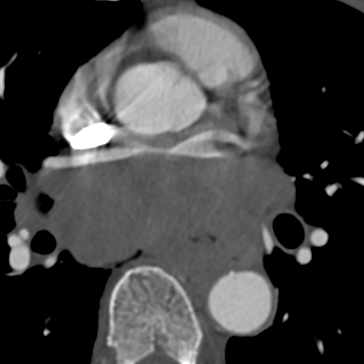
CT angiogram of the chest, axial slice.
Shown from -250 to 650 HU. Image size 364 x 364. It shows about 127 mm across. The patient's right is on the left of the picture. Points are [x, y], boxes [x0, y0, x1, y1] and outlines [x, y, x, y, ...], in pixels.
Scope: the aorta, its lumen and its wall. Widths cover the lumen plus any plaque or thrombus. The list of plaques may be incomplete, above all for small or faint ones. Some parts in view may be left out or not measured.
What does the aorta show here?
Proximal ascending aorta: outline [154, 63, 171, 63, 181, 74, 188, 76, 205, 97, 205, 107, 179, 131, 143, 136, 116, 117, 116, 84, 126, 70, 138, 64]
- finding: not aneurysmal, dissected or narrowed
- size: 32 x 26 mm
- patent lumen: near 390 HU
Descending aorta: outline [227, 272, 253, 272, 274, 289, 272, 317, 255, 334, 222, 332, 208, 320, 210, 291]
- finding: single lumen, without aneurysm or stenosis
- size: about 23 mm across
- patent lumen: about 390 HU